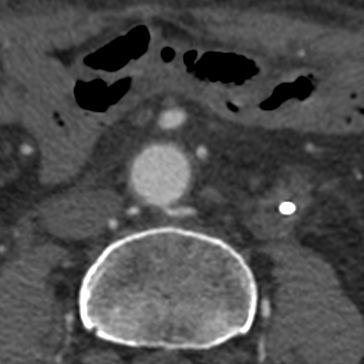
CT angiogram of the abdomen, axial slice.
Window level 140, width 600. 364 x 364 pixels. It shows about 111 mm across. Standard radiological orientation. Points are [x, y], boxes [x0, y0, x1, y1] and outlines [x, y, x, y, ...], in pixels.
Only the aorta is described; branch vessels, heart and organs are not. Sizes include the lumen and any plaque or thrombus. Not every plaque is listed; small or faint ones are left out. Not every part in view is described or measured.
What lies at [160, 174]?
Lumen of the abdominal aorta.
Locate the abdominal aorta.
[123, 139, 195, 210].
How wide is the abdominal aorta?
Diameter about 22 mm.
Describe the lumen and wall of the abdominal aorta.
Lumen: outline [153, 143, 174, 145, 186, 157, 190, 170, 184, 192, 167, 208, 146, 204, 130, 184, 134, 159].
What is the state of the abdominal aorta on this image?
Single lumen, without aneurysm or stenosis.